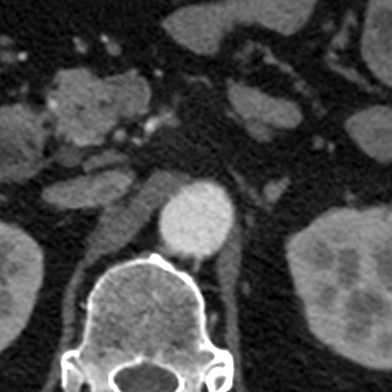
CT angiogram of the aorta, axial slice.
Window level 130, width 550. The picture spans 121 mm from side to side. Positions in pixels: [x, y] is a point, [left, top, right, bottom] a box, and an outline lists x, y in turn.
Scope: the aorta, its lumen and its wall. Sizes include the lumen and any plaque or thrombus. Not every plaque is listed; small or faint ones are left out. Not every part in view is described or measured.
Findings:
Aorta [161, 184, 231, 255]: no aneurysm, dissection or stenosis, diameter about 22 mm.
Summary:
No aneurysm, dissection or stenosis here.